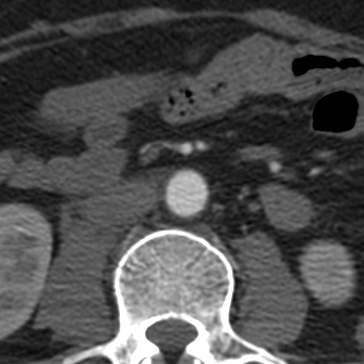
Transverse CT angiography image through the abdomen.
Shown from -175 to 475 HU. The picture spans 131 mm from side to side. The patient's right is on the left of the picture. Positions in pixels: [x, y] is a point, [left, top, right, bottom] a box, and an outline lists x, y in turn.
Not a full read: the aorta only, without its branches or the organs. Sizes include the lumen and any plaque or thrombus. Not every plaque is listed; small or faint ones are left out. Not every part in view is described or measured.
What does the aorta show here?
Abdominal aorta [167, 172, 205, 214]: not aneurysmal, dissected or narrowed, measuring 16 by 14 mm.